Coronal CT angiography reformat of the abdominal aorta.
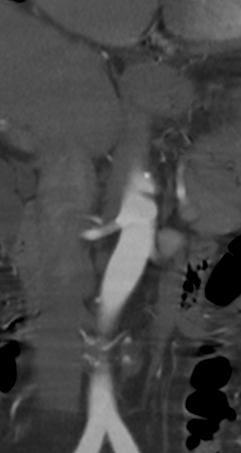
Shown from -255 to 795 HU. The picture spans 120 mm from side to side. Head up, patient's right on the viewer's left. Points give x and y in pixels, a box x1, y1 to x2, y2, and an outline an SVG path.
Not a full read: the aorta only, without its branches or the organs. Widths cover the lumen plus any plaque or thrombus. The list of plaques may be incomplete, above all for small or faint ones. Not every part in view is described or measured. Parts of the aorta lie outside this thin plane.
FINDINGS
Abdominal aorta outline M145 170L155 172L150 178L154 189L144 195L154 202L157 210L153 220V256L145 260L137 281L121 306L113 316L103 319L102 303L99 301L102 284L107 265L122 231L116 223V218L132 173Z: no aneurysm, dissection or stenosis, up to about 18 mm wide on this picture.
Abdominal aorta outline M98 375H107L114 409L129 436H83L89 417L91 385Z: single lumen, without aneurysm or stenosis, greatest width here about 15 mm.
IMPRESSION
No aneurysm, dissection or stenosis here.